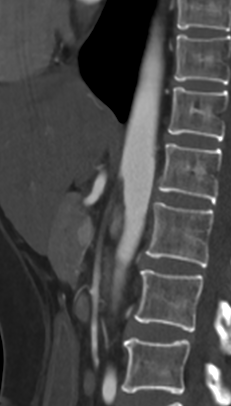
Sagittal CT angiography reformat of the abdominal aorta.
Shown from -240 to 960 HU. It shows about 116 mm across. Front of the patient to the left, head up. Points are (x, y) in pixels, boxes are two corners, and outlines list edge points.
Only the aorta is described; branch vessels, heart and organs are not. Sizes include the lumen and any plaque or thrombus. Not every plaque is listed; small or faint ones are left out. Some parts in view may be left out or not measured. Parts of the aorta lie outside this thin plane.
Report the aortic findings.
Aorta from the diaphragm to the abdominal part outline (150, 56) (156, 56) (158, 63) (152, 153) (153, 172) (137, 240) (130, 258) (122, 261) (119, 257) (119, 248) (126, 233) (127, 223) (125, 185) (122, 175) (123, 154) (134, 115) (136, 98) (143, 83) (144, 70): no aneurysm, dissection or stenosis, up to about 16 mm wide on this picture.